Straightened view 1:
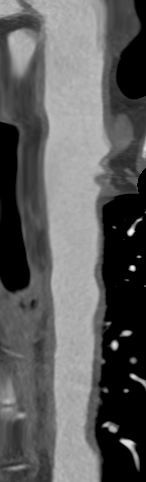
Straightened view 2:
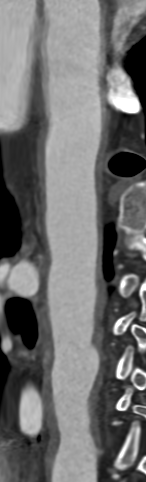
Straightened (curved planar) CT angiography reformats of the aorta in two planes at right angles.
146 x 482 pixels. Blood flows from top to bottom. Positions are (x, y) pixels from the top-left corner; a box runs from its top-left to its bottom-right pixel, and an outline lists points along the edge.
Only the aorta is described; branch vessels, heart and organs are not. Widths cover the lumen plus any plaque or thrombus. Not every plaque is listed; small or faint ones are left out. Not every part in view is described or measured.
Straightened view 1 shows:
Aorta from the ascending part to the descending thoracic part: (32, 0)-(119, 481)
- finding: no aneurysm, dissection or stenosis
- patent lumen: outline (34, 0) (90, 0) (102, 54) (101, 136) (108, 149) (92, 177) (98, 188) (92, 204) (97, 300) (89, 324) (90, 377) (82, 381) (81, 373) (76, 380) (89, 387) (81, 427) (95, 459) (88, 481) (54, 476) (58, 343) (51, 179) (45, 175) (50, 29), near 360 HU
- non-calcified wall material: outline (47, 292) (53, 297) (50, 305) (53, 307) (52, 337) (55, 340) (55, 346) (49, 352) (50, 360) (54, 362) (51, 396) (46, 396) (44, 382) (48, 378) (45, 375) (49, 346) (45, 333) (49, 319) (46, 316); outline (91, 407) (94, 408) (93, 414) (95, 415) (92, 424) (95, 426) (93, 436) (97, 446) (94, 448) (86, 433) (88, 428) (86, 422) (91, 416) (87, 412); outline (108, 174) (111, 180) (109, 183) (112, 187) (117, 188) (119, 193) (113, 196) (108, 195) (100, 204) (101, 207) (98, 210) (102, 215) (100, 219) (104, 226) (101, 228) (96, 220) (98, 216) (96, 203) (102, 195) (103, 188) (100, 183) (95, 183) (93, 180)
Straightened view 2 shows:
Aorta from the ascending part to the descending thoracic part: (36, 0)-(109, 481)
- finding: no aneurysm, dissection or stenosis
- patent lumen: (71, 169)
- non-calcified wall material: (46, 375); (97, 383)
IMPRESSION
No aneurysm, dissection or stenosis here. Atherosclerosis, with non-calcified plaque or thrombus.